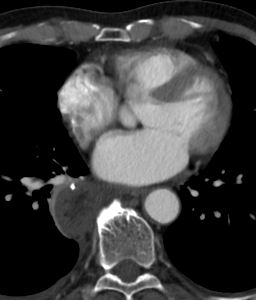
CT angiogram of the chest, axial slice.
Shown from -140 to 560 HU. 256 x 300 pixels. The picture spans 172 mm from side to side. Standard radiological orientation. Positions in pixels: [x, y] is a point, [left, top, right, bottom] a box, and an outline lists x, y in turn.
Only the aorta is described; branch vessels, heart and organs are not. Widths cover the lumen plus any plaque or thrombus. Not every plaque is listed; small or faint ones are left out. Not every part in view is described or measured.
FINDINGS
Descending aorta outline [157, 189, 168, 190, 176, 197, 178, 202, 176, 215, 167, 222, 159, 222, 154, 219, 145, 208, 147, 196]: not aneurysmal, dissected or narrowed, measuring 24 by 22 mm.
Summary:
No aneurysm, dissection or stenosis here.